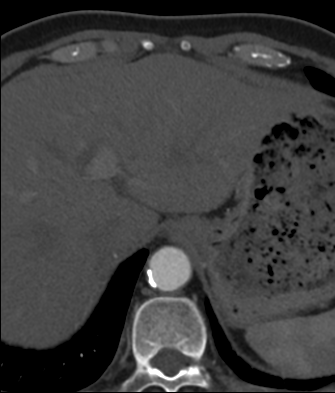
Transverse CT angiography image through the aorta.
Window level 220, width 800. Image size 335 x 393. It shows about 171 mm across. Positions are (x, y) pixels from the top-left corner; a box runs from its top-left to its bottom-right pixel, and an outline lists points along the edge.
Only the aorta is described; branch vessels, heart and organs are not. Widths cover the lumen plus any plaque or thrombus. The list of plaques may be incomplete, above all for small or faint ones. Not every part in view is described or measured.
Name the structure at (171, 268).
Patent lumen of the aorta.
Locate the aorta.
(147, 248)-(190, 290).
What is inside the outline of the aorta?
Patent lumen: about 320 HU. Wall calcification: (152, 283), along the right posterior wall.
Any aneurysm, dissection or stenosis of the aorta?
Single lumen, without aneurysm or stenosis.
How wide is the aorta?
About 23 mm across.